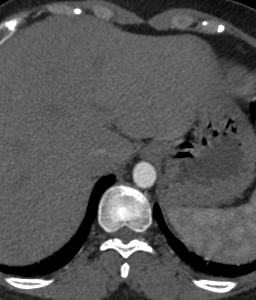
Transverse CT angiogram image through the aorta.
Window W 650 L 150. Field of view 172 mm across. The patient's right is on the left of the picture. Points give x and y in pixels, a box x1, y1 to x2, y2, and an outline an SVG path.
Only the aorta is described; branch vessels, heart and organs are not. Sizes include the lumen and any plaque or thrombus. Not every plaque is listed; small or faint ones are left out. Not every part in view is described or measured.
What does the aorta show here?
Aorta x1=134 y1=163 x2=155 y2=186: unremarkable, measuring 16 by 15 mm. Patent lumen: near 310 HU.